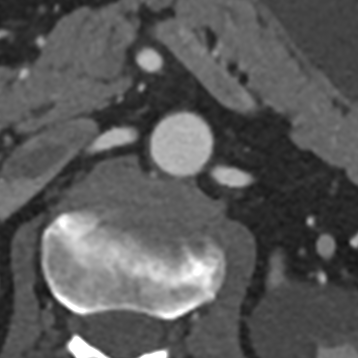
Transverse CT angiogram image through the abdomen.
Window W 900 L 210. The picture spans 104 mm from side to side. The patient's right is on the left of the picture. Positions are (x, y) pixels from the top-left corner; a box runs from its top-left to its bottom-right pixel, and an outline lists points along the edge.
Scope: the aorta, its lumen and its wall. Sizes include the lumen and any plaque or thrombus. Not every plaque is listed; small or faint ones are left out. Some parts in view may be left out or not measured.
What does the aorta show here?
[{"segment": "abdominal aorta", "location": "(152, 114)-(211, 173)", "finding": "no aneurysm, dissection or stenosis", "size": "18 x 17 mm"}]